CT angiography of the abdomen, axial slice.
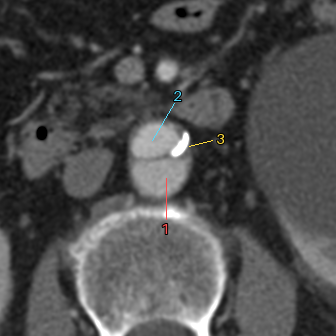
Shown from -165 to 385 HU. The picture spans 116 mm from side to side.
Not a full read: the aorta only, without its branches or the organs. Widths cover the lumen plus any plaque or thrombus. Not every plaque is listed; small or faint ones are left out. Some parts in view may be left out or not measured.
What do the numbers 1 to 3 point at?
1. False lumen of the abdominal aorta.
2. True lumen of the abdominal aorta.
3. Wall calcification in the abdominal aorta.
Dissection of the abdominal aorta. Calcified plaque.